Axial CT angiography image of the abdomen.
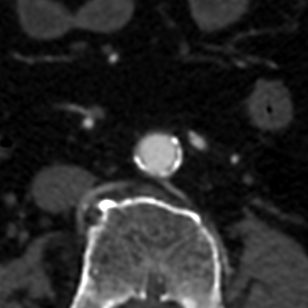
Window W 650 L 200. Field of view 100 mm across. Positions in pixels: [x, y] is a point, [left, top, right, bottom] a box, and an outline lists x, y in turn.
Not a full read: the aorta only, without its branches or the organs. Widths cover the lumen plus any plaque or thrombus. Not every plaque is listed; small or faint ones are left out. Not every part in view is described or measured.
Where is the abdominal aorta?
Outline [149, 132, 164, 132, 179, 141, 181, 161, 164, 178, 145, 174, 134, 161, 136, 143].
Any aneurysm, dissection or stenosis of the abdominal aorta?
Single lumen, without aneurysm or stenosis.
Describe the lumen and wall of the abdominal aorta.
Contrast-filled lumen: outline [153, 134, 167, 136, 174, 148, 174, 160, 166, 170, 149, 170, 137, 154, 142, 141]. Calcified plaque: [176, 164], on the left posterior side.
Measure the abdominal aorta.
Measuring 16 by 15 mm.